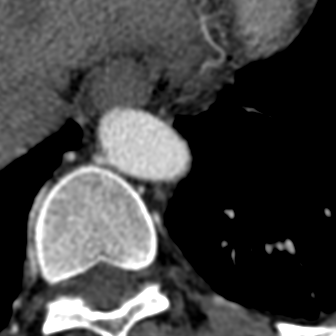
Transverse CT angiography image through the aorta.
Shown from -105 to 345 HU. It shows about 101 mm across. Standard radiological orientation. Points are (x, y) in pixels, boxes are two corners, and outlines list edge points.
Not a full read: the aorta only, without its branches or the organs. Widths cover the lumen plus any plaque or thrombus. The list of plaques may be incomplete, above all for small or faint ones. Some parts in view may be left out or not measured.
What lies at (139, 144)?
Contrast-filled lumen of the aorta.
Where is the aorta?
(100, 108)-(188, 179).
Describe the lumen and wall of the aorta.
Contrast-filled lumen: near 250 HU.
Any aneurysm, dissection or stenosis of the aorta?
No aneurysm, dissection or stenosis.
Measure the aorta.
About 19 mm wide, cut at a slant.